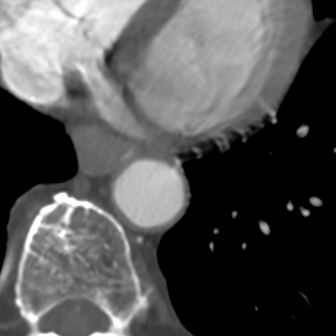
Axial CT angiography image of the chest.
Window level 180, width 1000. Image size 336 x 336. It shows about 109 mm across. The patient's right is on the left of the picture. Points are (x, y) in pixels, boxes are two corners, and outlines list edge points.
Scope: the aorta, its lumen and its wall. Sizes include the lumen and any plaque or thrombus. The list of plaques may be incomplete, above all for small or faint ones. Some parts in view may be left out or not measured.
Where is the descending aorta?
(117, 162)-(180, 225).
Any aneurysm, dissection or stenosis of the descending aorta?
Not aneurysmal, dissected or narrowed.
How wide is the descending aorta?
About 21 mm across.
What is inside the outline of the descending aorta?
Contrast-filled lumen: near 420 HU.